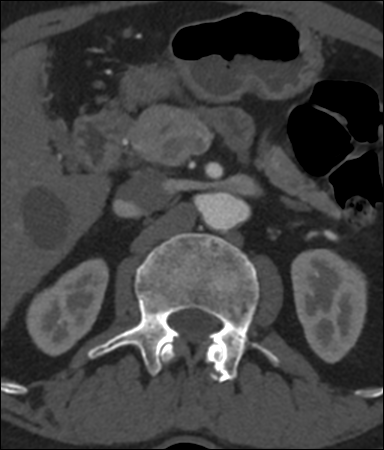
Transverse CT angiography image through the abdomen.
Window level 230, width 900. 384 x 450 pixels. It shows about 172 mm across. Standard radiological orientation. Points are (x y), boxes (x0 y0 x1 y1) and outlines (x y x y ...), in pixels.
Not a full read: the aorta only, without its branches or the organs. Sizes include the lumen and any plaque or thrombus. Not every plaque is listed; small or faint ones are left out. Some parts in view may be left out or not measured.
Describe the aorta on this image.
Abdominal aorta: (203 194 242 228)
- finding: single lumen, without aneurysm or stenosis
- size: 18 x 16 mm